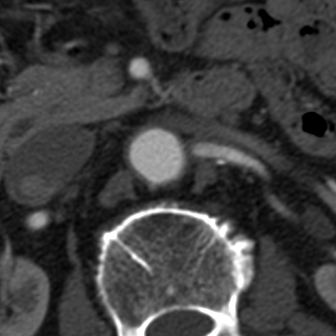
Transverse CT angiography image through the abdomen.
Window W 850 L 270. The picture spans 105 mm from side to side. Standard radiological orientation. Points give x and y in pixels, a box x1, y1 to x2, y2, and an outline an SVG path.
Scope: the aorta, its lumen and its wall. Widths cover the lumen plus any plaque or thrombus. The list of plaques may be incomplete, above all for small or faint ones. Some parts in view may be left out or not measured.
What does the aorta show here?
[{"segment": "abdominal aorta", "location": "x1=124 y1=123 x2=196 y2=188", "finding": "single lumen, without aneurysm or stenosis", "size": "about 21 mm across", "contrast-filled lumen": "outline M156 128L172 134L183 153L179 173L159 184L140 173L129 156L132 141L148 129Z"}]